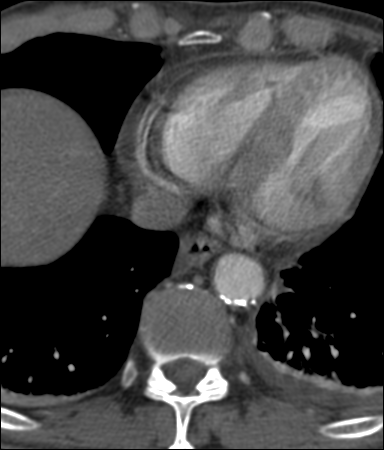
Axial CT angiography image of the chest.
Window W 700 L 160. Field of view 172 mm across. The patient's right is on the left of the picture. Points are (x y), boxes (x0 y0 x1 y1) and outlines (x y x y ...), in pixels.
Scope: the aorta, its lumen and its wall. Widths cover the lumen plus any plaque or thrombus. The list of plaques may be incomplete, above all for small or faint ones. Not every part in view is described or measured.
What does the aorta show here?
Descending thoracic aorta (215 254 263 305): no aneurysm, dissection or stenosis, about 23 mm across. Wall calcification: (241 302), along the posterior wall.